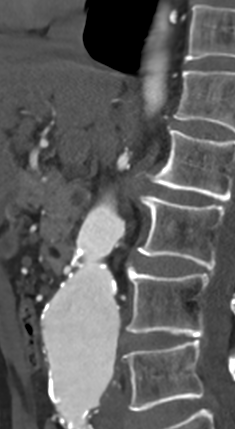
Sagittal CT angiography reformat of the abdominal aorta.
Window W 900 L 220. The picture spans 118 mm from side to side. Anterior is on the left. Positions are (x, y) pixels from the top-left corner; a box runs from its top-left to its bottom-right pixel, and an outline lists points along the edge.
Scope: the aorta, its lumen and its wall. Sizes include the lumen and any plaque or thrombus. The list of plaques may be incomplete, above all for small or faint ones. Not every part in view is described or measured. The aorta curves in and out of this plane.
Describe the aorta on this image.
Aorta (140, 55)-(165, 109): no aneurysm, dissection or stenosis, only partly in this plane.
Abdominal aorta outline (105, 200) (114, 200) (114, 210) (125, 222) (125, 232) (119, 240) (121, 243) (118, 247) (112, 245) (110, 241) (83, 222) (91, 209): not aneurysmal, dissected or narrowed, only partly in this plane.
Abdominal aorta (40, 223)-(122, 402): aneurysmal, up to about 40 mm wide on this picture. Wall calcification: (47, 306); (50, 391); (80, 252); (103, 266); (114, 285).